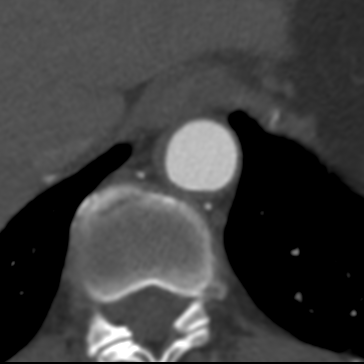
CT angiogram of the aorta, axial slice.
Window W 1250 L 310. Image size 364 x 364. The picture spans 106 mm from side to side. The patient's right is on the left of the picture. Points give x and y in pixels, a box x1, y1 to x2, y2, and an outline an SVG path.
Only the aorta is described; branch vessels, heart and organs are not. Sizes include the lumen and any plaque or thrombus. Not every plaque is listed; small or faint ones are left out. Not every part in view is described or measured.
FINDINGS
Aorta x1=156 y1=113 x2=240 y2=199: single lumen, without aneurysm or stenosis, 25 x 24 mm. Contrast-filled lumen: outline M193 120L221 124L236 144V169L231 180L217 190H184L165 171V151L172 134Z. Non-calcified plaque or thrombus: (x=163, y=142), along the right anterior wall, near 60 HU.
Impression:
No aneurysm, dissection or stenosis here. Non-calcified plaque or thrombus.